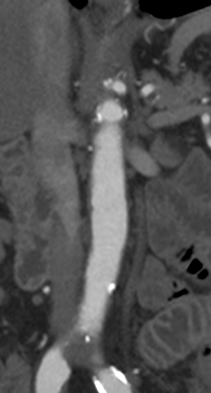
Coronal CT angiography reformat of the abdominal aorta.
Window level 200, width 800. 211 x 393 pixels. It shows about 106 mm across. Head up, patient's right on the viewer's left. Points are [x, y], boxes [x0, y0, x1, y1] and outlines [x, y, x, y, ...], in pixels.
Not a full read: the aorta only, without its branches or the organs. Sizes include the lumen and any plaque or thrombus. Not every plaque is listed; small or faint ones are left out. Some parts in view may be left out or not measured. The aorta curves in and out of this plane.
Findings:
Abdominal aorta outline [99, 99, 113, 101, 121, 113, 112, 123, 119, 137, 126, 227, 113, 278, 116, 285, 106, 294, 99, 325, 92, 338, 87, 338, 78, 324, 94, 250, 92, 189, 97, 148, 91, 146, 105, 126, 104, 120, 93, 119]: single lumen, without aneurysm or stenosis, only partly in this plane. Calcified plaque: [111, 286].
IMPRESSION
No aneurysm, dissection or stenosis here. Atherosclerosis, with aortic wall calcification.